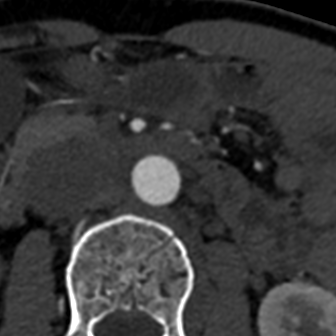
Transverse CT angiography image through the abdomen.
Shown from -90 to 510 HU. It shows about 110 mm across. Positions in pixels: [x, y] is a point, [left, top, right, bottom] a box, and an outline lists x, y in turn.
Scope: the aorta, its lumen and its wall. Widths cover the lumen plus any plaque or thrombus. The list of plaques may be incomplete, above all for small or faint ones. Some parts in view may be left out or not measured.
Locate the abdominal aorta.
[134, 157, 178, 203].
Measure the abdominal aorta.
Diameter about 15 mm.
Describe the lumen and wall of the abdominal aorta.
Contrast-filled lumen: near 310 HU.
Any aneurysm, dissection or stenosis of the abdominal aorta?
Normal.